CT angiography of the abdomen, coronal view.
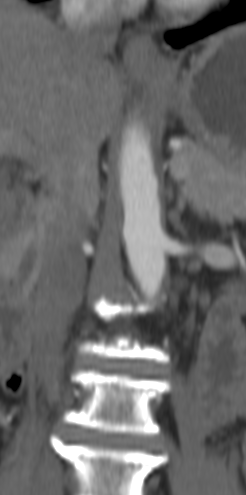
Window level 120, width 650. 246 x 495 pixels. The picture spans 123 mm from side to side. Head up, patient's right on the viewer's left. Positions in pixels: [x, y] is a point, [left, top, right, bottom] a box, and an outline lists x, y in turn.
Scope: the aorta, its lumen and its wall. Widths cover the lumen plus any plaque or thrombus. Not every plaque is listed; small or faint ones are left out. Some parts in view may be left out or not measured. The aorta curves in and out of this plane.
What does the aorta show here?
Aorta from the diaphragm to the abdominal part outline [133, 99, 149, 99, 157, 198, 168, 235, 170, 280, 162, 287, 159, 300, 149, 300, 130, 273, 119, 218, 122, 194, 116, 142, 125, 140, 124, 115, 132, 110]: not aneurysmal, dissected or narrowed, cut off-center by this plane. Contrast-filled lumen: [143, 227]. Non-calcified plaque or thrombus: [119, 145]; [141, 116]; [166, 278].